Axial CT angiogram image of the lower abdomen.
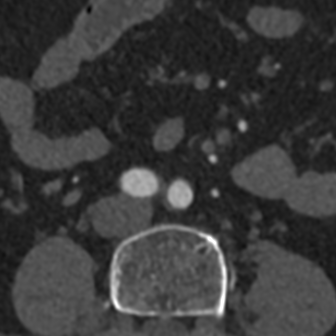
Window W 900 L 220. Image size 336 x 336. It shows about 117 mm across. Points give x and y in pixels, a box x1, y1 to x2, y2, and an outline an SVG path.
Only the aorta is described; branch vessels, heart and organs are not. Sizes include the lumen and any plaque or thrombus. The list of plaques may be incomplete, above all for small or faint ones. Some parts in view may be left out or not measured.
FINDINGS
Right iliac artery x1=123 y1=170 x2=157 y2=196: not aneurysmal, dissected or narrowed, about 9 mm wide, cut at a slant.
Left iliac artery x1=169 y1=181 x2=190 y2=206: not aneurysmal, dissected or narrowed, about 8 mm wide, cut at a slant.
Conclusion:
No aneurysm, dissection or stenosis here.